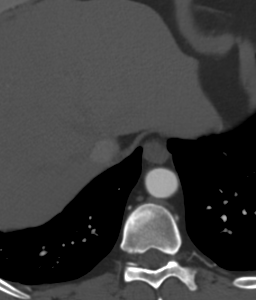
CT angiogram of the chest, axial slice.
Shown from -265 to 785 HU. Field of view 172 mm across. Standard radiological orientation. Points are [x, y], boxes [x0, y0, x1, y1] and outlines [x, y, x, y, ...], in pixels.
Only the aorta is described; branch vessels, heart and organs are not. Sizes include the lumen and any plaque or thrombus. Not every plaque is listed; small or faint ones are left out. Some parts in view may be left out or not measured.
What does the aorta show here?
Descending thoracic aorta outline [157, 168, 167, 169, 176, 177, 176, 189, 168, 196, 156, 197, 152, 195, 146, 187, 145, 179, 147, 174, 151, 170]: unremarkable, diameter about 21 mm. Contrast-filled lumen: about 420 HU.